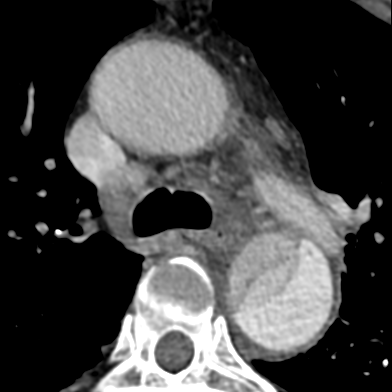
Axial CT angiography image of the chest.
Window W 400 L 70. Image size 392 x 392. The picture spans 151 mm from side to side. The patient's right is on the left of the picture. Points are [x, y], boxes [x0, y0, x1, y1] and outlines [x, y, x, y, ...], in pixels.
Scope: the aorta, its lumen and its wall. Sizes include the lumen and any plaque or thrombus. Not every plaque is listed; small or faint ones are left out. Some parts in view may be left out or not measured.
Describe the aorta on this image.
Ascending aorta: outline [139, 42, 168, 44, 190, 51, 210, 69, 224, 88, 224, 117, 218, 130, 200, 146, 181, 153, 167, 149, 152, 151, 125, 142, 102, 126, 94, 109, 92, 95, 96, 73, 124, 47]
- finding: wider than usual
- size: short axis about 42 mm (oblique cut)
Descending thoracic aorta: outline [281, 232, 310, 239, 323, 253, 332, 283, 332, 304, 328, 317, 312, 338, 293, 350, 270, 350, 256, 343, 235, 322, 232, 306, 228, 302, 232, 265, 242, 250, 263, 234]
- finding: dissection
- size: diameter about 43 mm
- true lumen: outline [263, 234, 281, 234, 293, 241, 297, 260, 285, 279, 264, 299, 246, 306, 233, 306, 228, 297, 233, 262, 249, 243], on the right anterior side, about 130 HU
- false lumen: outline [303, 238, 310, 239, 325, 257, 332, 283, 332, 304, 328, 317, 312, 338, 293, 350, 270, 350, 256, 343, 240, 328, 233, 318, 234, 308, 264, 300, 286, 279, 298, 260, 300, 239], on the left posterior side, near 190 HU
The ascending aorta is spared here and on the rest of the scan: Stanford type B.